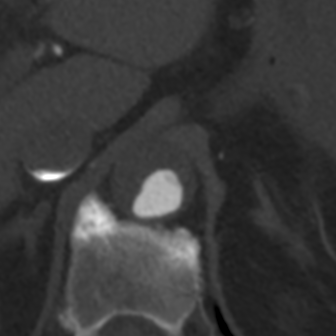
CT angiogram of the aorta, axial slice.
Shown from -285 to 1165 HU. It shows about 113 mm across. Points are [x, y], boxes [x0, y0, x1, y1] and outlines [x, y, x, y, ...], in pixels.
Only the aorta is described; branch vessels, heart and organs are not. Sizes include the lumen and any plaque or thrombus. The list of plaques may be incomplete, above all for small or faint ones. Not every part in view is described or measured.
Aorta:
Aorta outline [142, 136, 171, 138, 190, 155, 196, 167, 194, 197, 178, 215, 166, 221, 135, 219, 117, 203, 111, 191, 113, 161, 130, 142]: dissection, with two lumens, about 29 mm across. True lumen: outline [159, 168, 169, 168, 178, 175, 182, 203, 176, 211, 160, 217, 152, 217, 149, 211, 147, 217, 137, 217, 133, 213, 133, 200, 143, 180], on the posterior side, near 710 HU. False lumen: [140, 160], along the anterior wall, near 50 HU.
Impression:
Dissection of the aorta.